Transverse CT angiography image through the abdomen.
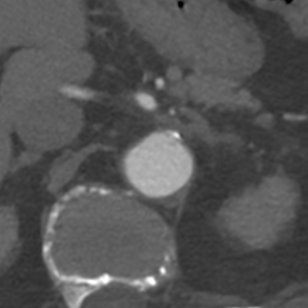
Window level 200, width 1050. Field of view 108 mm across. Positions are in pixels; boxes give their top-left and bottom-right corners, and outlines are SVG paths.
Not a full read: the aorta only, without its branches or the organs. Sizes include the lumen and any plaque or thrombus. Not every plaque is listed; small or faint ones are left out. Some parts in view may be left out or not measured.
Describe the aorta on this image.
Abdominal aorta x1=126 y1=132 x2=191 y2=195: single lumen, without aneurysm or stenosis, 24 x 21 mm. Wall calcification: (x=176, y=135), along the left anterior wall.